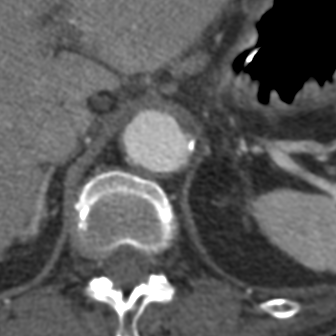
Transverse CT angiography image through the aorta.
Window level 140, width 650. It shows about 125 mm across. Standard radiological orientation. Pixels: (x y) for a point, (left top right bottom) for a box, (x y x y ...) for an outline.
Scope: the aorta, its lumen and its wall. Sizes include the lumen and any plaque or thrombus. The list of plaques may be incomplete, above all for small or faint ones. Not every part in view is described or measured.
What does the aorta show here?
Aorta outline (142 111 163 111 174 116 193 142 193 149 185 161 174 170 145 173 125 159 123 133 129 122): single lumen, without aneurysm or stenosis, about 25 mm across. Contrast-filled lumen: near 270 HU. Wall calcification: (191 145), along the left wall.